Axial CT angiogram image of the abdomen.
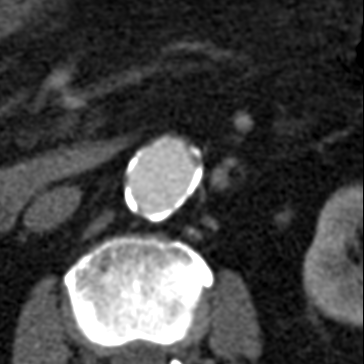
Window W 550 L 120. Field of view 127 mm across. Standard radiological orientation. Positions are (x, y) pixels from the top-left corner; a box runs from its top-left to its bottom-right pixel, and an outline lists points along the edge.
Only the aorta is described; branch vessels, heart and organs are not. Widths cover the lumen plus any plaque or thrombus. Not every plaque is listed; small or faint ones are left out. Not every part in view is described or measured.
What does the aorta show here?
Abdominal aorta (125, 136)-(200, 219): single lumen, without aneurysm or stenosis, about 24 mm wide, cut at a slant. Contrast-filled lumen: (162, 172), near 240 HU. Wall calcification: (130, 201), along the right posterior wall.